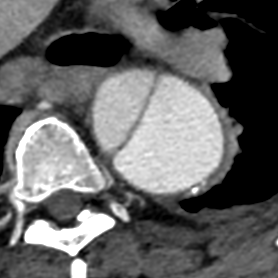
Axial CT angiogram image of the chest.
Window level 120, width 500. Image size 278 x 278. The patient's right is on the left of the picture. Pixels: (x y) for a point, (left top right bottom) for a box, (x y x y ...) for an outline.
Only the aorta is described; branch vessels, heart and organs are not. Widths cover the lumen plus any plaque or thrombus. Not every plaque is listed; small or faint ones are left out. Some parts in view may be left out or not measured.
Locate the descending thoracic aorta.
(92 71 233 194).
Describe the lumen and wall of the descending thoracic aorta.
True lumen: outline (127 71 161 71 162 76 139 101 132 127 118 141 101 149 94 136 92 105 99 92 116 75), on the right anterior side. False lumen: (173 143), about 290 HU. Non-calcified wall material: outline (207 96 227 115 232 139 229 161 211 183 207 179 221 165 225 151 218 117 209 106), on the left side. Calcified plaque: (194 190), along the left posterior wall.
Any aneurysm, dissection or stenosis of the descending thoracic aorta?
Dissection, with two lumens.